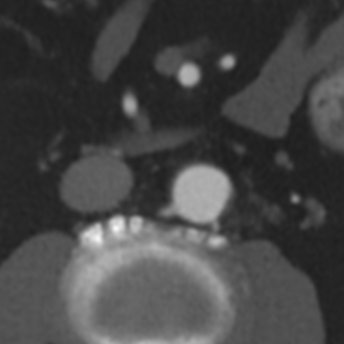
CT angiogram of the abdomen, axial slice.
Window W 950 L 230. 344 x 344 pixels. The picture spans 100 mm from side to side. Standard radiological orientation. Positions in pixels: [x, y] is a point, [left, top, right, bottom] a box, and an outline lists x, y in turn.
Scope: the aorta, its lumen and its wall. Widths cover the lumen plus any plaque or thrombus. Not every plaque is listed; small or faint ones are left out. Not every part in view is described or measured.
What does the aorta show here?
[{"segment": "abdominal aorta", "location": "[173, 165, 229, 223]", "finding": "not aneurysmal, dissected or narrowed", "size": "diameter about 17 mm"}]